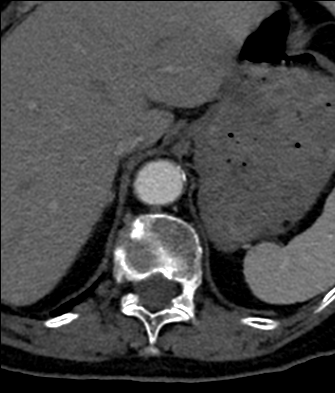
CT angiogram of the aorta, axial slice.
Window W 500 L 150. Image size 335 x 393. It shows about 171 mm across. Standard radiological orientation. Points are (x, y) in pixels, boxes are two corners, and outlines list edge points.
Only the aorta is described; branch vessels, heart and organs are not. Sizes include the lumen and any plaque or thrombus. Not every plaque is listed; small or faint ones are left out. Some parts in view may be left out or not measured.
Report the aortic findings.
Aorta: outline (157, 161) (169, 161) (179, 166) (185, 173) (185, 182) (181, 192) (172, 201) (148, 203) (138, 196) (135, 181) (139, 172) (147, 164)
- finding: no aneurysm, dissection or stenosis
- size: measuring 27 by 22 mm